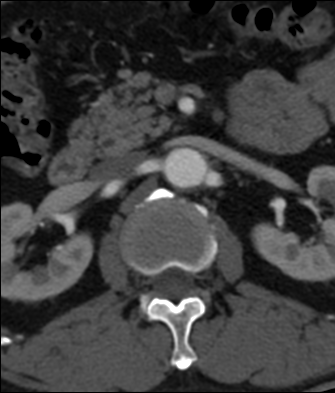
CT angiography of the abdomen, axial slice.
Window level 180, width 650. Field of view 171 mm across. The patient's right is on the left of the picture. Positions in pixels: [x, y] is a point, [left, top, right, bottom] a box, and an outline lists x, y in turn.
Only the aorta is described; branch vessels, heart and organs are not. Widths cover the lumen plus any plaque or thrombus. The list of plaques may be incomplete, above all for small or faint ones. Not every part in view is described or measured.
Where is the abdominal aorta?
Outline [182, 148, 194, 149, 205, 159, 207, 169, 214, 174, 214, 181, 211, 184, 180, 188, 168, 177, 164, 169, 164, 162, 174, 151].
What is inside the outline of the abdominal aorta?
Patent lumen: about 280 HU.
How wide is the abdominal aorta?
Short axis about 20 mm (oblique cut).
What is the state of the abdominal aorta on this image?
No aneurysm, dissection or stenosis.